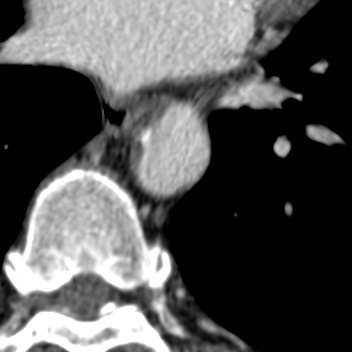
CT angiogram of the chest, axial slice.
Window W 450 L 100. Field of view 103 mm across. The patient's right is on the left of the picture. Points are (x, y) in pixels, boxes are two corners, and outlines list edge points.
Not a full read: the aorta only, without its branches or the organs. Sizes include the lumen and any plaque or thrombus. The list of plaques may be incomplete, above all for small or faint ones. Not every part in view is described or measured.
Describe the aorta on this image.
[{"segment": "descending aorta", "location": "outline (172, 106) (186, 106) (196, 116) (208, 157) (182, 192) (173, 197) (154, 197) (135, 183) (130, 173) (130, 155) (142, 134)", "finding": "not aneurysmal, dissected or narrowed", "size": "short axis about 20 mm (oblique cut)", "non-calcified wall material": "(135, 160), on the right side"}]